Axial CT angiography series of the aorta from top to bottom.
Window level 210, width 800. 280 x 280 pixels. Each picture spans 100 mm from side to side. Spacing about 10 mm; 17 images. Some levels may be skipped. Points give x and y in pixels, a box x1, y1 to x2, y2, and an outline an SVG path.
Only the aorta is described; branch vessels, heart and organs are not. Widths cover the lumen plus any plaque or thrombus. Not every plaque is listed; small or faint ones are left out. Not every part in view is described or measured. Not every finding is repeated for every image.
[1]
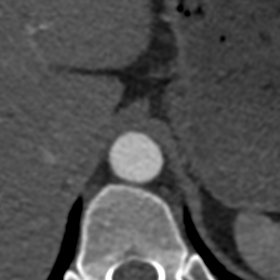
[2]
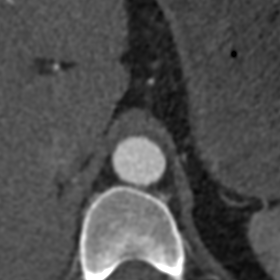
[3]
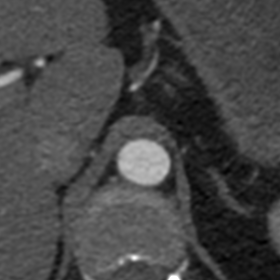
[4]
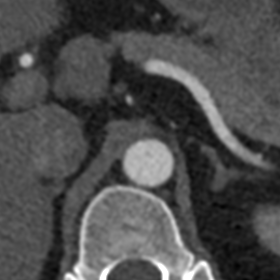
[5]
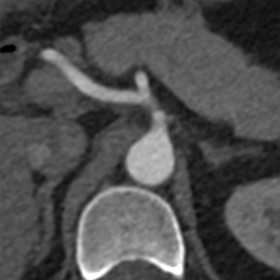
Image 3. Aorta x1=118 y1=139 x2=168 y2=185: unremarkable, diameter about 17 mm.
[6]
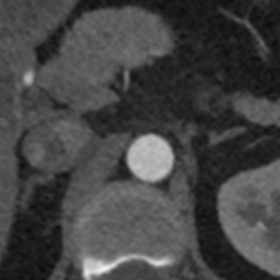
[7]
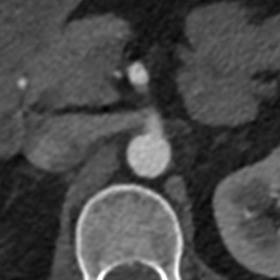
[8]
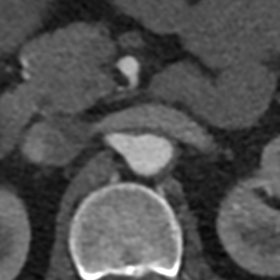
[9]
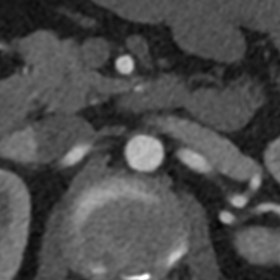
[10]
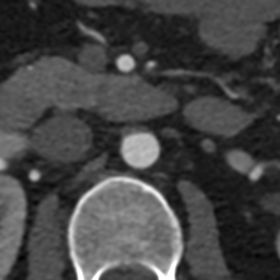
Image 6. Aorta x1=128 y1=135 x2=172 y2=181: normal, measuring 17 by 16 mm.
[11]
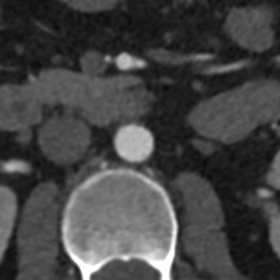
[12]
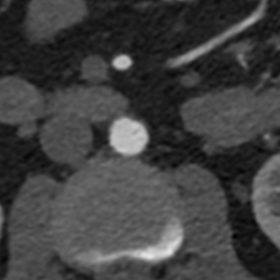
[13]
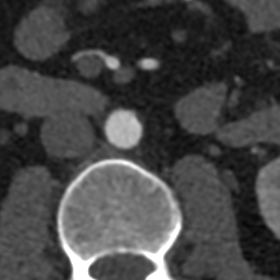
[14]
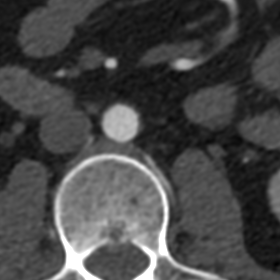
Image 11. Abdominal aorta x1=117 y1=126 x2=151 y2=161: unremarkable, 14 x 12 mm.
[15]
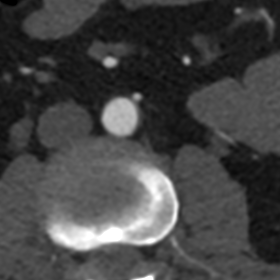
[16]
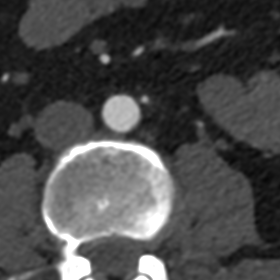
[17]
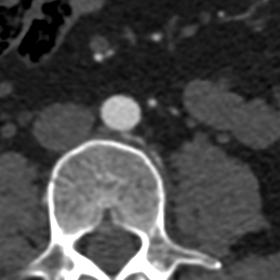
Image 16. Abdominal aorta x1=103 y1=96 x2=138 y2=131: normal, measuring 13 by 12 mm.
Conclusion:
Normal aorta on these images.